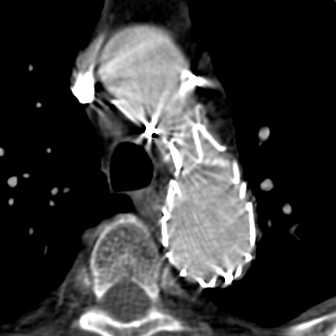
Axial CT angiography image of the upper chest.
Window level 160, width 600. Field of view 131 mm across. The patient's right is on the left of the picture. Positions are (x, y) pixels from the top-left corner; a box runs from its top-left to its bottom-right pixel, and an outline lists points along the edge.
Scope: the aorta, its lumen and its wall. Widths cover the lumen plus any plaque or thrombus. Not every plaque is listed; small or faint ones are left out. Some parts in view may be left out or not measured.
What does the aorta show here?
Aortic arch outline (140, 26) (163, 31) (182, 55) (182, 86) (201, 110) (192, 124) (197, 163) (211, 166) (224, 156) (249, 212) (245, 260) (214, 279) (190, 279) (162, 242) (181, 179) (193, 167) (176, 146) (157, 145) (163, 119) (118, 107) (99, 76) (105, 45): no aneurysm, dissection or stenosis, cut lengthwise, about 31 mm wide. Patent lumen: near 260 HU. A stent is in place; its struts show as bright spots around the lumen.